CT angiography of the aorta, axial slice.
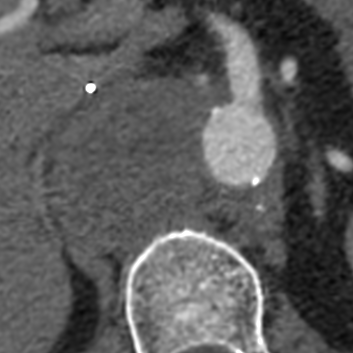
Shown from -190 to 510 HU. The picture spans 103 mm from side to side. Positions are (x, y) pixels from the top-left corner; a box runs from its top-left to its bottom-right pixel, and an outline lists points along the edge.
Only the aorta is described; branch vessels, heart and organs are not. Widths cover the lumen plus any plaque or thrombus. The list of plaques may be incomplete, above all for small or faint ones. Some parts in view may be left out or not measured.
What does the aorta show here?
Aorta (46, 77)-(275, 239): aneurysmal, measuring 68 by 47 mm. Lumen: outline (235, 100) (252, 102) (255, 115) (266, 121) (273, 135) (273, 159) (264, 177) (249, 173) (250, 182) (241, 184) (224, 182) (212, 172) (203, 142) (210, 121) (221, 115) (221, 107), on the left side, about 280 HU. Non-calcified wall material: (127, 162). Wall calcification: (255, 181), on the left side.